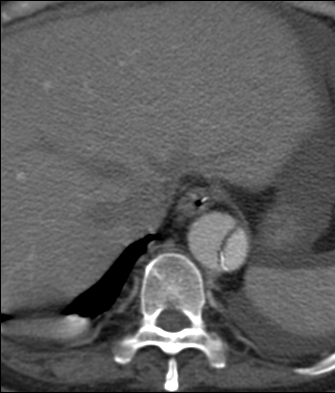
CT angiogram of the chest, axial slice.
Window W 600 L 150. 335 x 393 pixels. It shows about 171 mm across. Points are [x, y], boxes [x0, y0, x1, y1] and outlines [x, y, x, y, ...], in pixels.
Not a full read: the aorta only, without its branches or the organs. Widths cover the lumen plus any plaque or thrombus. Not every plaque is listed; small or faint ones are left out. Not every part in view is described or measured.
Findings:
Descending aorta outline [212, 214, 229, 216, 247, 238, 247, 251, 243, 261, 231, 270, 210, 268, 199, 260, 190, 249, 190, 233, 193, 225, 201, 217]: dissection, with two lumens, measuring 32 by 27 mm. True lumen: outline [238, 228, 244, 232, 247, 238, 245, 240, 247, 248, 243, 261, 236, 266, 231, 263, 232, 253, 236, 247, 233, 244, 228, 246, 227, 242], along the left wall. False lumen: outline [212, 214, 227, 215, 233, 220, 232, 227, 214, 250, 216, 263, 220, 265, 221, 270, 210, 268, 204, 264, 190, 249, 190, 233, 195, 230, 193, 225, 201, 217], on the right anterior side, about 190 HU.
Conclusion:
Dissection of the descending aorta.